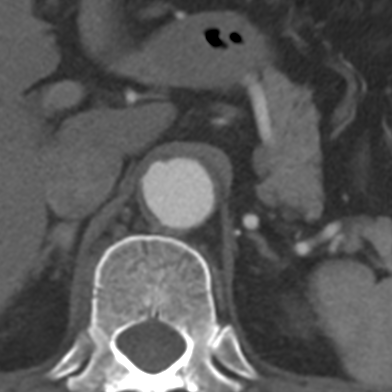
Axial CT angiography image of the aorta.
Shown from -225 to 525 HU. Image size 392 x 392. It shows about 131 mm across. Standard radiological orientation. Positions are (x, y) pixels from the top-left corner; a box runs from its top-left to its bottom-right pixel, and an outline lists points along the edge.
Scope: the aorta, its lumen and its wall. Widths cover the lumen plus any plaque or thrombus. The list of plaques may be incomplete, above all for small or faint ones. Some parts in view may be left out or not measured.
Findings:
Aorta (141, 156)-(213, 230): single lumen, without aneurysm or stenosis, measuring 25 by 24 mm.
Conclusion:
No aneurysm, dissection or stenosis here.